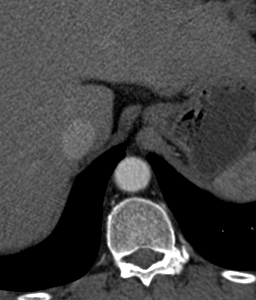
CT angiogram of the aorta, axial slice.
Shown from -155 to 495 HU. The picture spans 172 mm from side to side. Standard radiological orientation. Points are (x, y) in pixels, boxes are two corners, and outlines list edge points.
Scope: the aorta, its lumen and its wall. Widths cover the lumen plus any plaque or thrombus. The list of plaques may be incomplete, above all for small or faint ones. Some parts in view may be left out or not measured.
FINDINGS
Aorta outline (126, 158) (142, 159) (148, 164) (150, 169) (148, 180) (142, 187) (136, 190) (121, 190) (115, 185) (113, 180) (115, 169): no aneurysm, dissection or stenosis, 26 x 22 mm. Lumen: about 260 HU.
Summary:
No aneurysm, dissection or stenosis here.